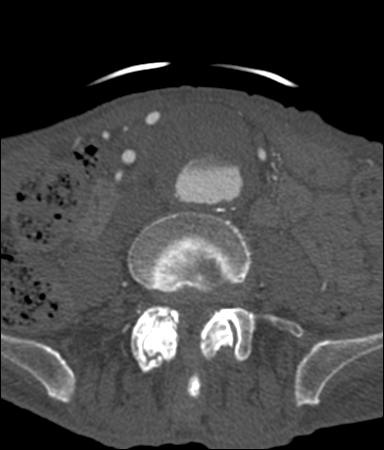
Axial CT angiography image of the abdomen.
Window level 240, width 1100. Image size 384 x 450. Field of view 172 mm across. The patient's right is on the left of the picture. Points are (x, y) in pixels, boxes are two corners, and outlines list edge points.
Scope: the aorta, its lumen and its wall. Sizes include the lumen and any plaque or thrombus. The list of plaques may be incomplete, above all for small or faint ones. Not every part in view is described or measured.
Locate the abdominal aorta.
(156, 107)-(249, 212).
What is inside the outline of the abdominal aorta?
Lumen: (207, 184), on the posterior side, near 390 HU. Non-calcified plaque or thrombus: (205, 136), on the anterior side; outline (234, 198) (238, 198) (238, 201) (229, 207) (202, 210) (194, 206) (194, 203) (215, 204), on the posterior side. Calcified plaque: (219, 209), along the posterior wall.
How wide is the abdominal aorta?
Measuring 49 by 41 mm.
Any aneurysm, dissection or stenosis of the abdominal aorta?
Aneurysmal dilatation.